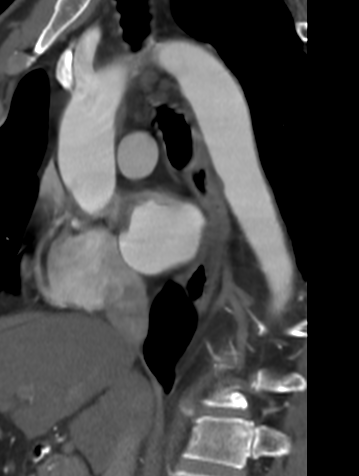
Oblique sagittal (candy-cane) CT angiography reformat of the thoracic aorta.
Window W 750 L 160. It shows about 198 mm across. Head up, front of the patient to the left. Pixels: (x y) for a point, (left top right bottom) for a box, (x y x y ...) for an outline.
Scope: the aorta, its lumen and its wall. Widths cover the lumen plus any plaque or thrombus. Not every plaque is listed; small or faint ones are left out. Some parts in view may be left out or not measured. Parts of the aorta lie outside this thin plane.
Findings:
Ascending aorta (59 66 124 180): single lumen, without aneurysm or stenosis, up to about 29 mm wide on this picture.
Aorta from the arch to the descending thoracic part outline (151 43 185 43 198 47 215 59 237 87 247 113 256 165 269 195 290 269 287 294 279 305 279 296 272 288 272 281 264 270 261 258 222 190 202 127 178 75 161 63 158 47 156 49 154 45 148 48): not aneurysmal, dissected or narrowed, greatest width here about 27 mm. Non-calcified wall material: (222 183).
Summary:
No aneurysm, dissection or stenosis here. Atherosclerosis, with non-calcified plaque or thrombus.